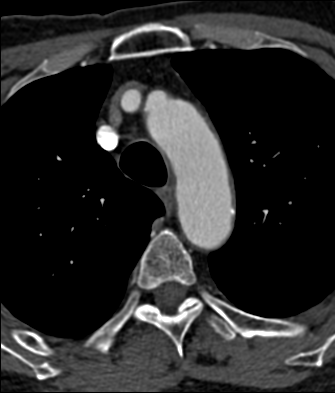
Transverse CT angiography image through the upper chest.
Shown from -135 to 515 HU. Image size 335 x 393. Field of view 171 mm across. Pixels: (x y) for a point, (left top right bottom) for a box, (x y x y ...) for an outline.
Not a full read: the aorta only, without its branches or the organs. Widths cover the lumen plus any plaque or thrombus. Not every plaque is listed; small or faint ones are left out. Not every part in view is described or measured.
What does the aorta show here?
Aortic arch outline (156 90 162 90 169 97 189 102 218 139 226 163 233 214 230 232 215 248 202 248 193 244 183 232 177 213 177 178 170 161 149 134 145 120 144 108): single lumen, without aneurysm or stenosis, cut lengthwise, about 28 mm wide. Patent lumen: about 290 HU. Wall calcification: (232 211).